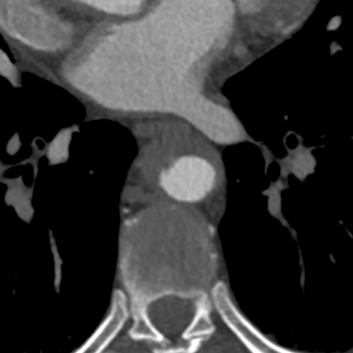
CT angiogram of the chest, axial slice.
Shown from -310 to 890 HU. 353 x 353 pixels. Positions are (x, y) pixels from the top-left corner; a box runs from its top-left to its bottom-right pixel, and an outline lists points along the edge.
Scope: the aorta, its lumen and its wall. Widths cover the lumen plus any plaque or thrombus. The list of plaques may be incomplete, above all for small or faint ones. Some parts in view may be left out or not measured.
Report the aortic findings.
Descending thoracic aorta outline (174, 136) (203, 140) (218, 159) (214, 185) (194, 202) (160, 192) (148, 176) (148, 159) (153, 150): dissection, with two lumens. True lumen: (189, 178), along the left posterior wall, near 530 HU. False lumen: (174, 149), on the anterior side, about 60 HU.